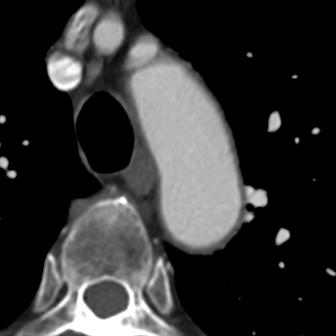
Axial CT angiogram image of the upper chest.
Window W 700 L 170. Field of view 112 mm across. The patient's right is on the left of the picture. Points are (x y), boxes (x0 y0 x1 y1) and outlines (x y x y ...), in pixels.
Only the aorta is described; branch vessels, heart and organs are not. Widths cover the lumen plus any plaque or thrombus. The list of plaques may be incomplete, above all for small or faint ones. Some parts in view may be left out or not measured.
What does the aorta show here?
Aortic arch outline (154 66 177 66 193 84 213 110 231 158 237 188 237 213 233 223 220 236 204 244 191 244 179 238 164 215 162 171 134 91 134 76): no aneurysm, dissection or stenosis, cut lengthwise, about 24 mm wide. Lumen: about 320 HU.